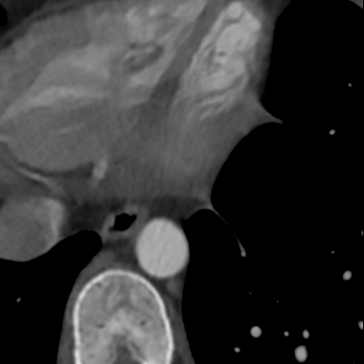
Transverse CT angiography image through the aorta.
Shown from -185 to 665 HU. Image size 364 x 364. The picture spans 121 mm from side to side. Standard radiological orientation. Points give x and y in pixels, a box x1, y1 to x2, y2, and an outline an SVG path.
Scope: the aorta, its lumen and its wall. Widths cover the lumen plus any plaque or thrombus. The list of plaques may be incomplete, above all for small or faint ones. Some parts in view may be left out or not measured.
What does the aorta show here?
Aorta x1=137 y1=219 x2=186 y2=277: no aneurysm, dissection or stenosis, 19 x 17 mm.